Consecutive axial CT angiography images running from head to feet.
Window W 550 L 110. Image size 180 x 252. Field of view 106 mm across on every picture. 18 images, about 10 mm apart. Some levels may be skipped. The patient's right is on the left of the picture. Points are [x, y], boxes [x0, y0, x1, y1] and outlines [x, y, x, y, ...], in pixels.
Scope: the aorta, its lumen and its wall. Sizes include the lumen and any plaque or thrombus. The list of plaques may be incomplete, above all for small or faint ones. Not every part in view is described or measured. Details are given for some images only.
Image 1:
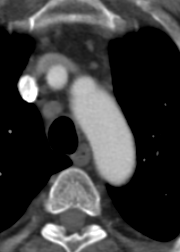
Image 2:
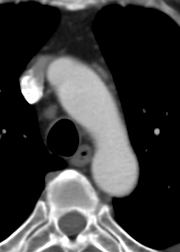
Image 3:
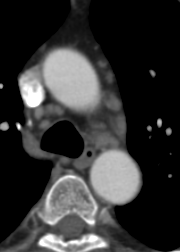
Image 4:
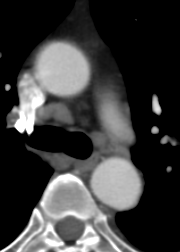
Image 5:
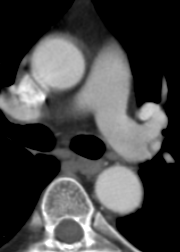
Image 3. Ascending aorta [44, 51, 97, 106]: no aneurysm, dissection or stenosis, short axis about 27 mm (oblique cut). Descending aorta [92, 151, 138, 201]: no aneurysm, dissection or stenosis, measuring 30 by 27 mm.
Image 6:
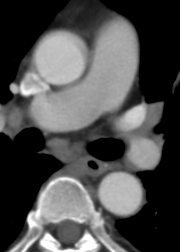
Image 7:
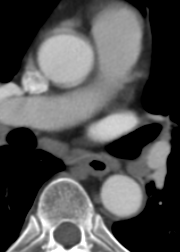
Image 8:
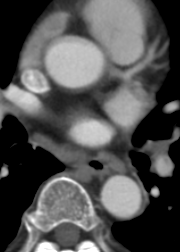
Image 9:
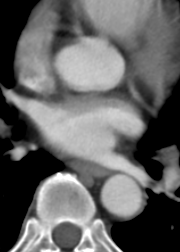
Image 8. Ascending aorta [46, 41, 102, 86]: not aneurysmal, dissected or narrowed, short axis about 27 mm (oblique cut). Descending aorta [102, 176, 139, 215]: no aneurysm, dissection or stenosis, 24 x 21 mm.
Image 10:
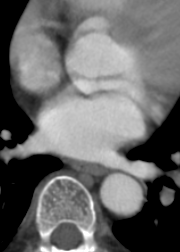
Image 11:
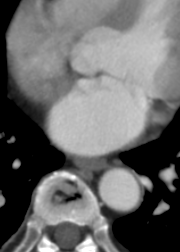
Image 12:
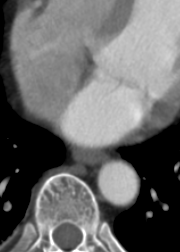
Image 11. Descending aorta [101, 170, 138, 208]: no aneurysm, dissection or stenosis, measuring 24 by 22 mm.
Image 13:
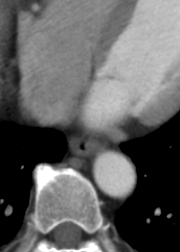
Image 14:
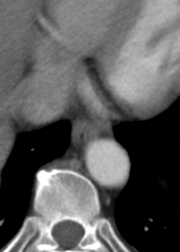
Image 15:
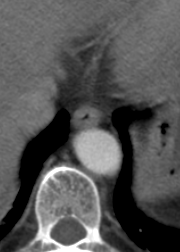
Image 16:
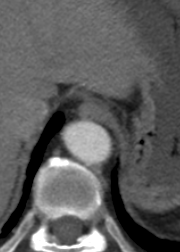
Image 15. Descending aorta [77, 132, 117, 172]: no aneurysm, dissection or stenosis, about 22 mm wide, cut at a slant.
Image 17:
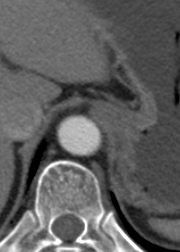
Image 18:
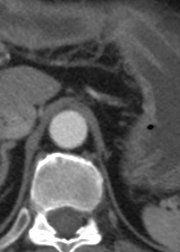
Image 18. Aorta [51, 111, 85, 147]: single lumen, without aneurysm or stenosis, about 21 mm across.
Summary:
No aneurysm, dissection or stenosis on these images. Atherosclerosis, with non-calcified plaque or thrombus.